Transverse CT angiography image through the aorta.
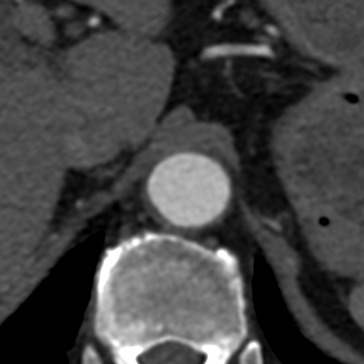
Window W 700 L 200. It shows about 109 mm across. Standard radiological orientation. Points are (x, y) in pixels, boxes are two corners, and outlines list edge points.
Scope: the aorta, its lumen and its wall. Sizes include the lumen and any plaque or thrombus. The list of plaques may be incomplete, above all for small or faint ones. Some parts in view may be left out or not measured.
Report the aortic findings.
Aorta: (149, 154)-(228, 227)
- finding: not aneurysmal, dissected or narrowed
- size: diameter about 23 mm